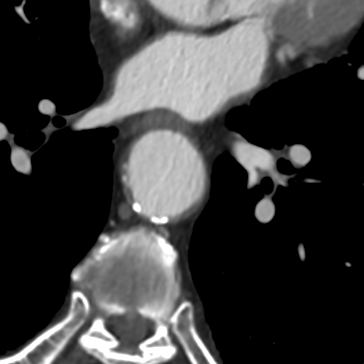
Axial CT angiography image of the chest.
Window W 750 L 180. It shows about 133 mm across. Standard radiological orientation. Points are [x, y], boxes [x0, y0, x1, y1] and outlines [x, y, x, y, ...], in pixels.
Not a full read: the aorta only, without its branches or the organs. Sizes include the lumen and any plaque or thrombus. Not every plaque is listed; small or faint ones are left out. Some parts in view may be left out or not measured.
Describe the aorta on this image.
Descending thoracic aorta: [121, 131, 203, 222]
- finding: mildly dilated
- size: diameter about 32 mm
- non-calcified plaque or thrombus: [191, 209], on the left posterior side
- wall calcification: [136, 207], along the right posterior wall; [164, 220], on the posterior side